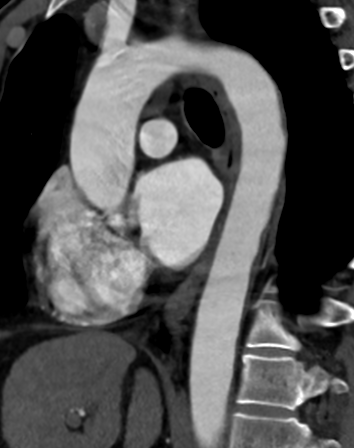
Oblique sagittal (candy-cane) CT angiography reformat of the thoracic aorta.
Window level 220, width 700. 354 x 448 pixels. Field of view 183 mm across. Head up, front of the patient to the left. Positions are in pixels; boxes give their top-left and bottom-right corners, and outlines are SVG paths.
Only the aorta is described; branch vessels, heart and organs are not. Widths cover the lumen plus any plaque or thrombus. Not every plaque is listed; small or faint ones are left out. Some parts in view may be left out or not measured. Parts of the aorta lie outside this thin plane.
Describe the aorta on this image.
Aorta from the ascending part to the descending thoracic part x1=71 y1=37 x2=284 y2=447: no aneurysm, dissection or stenosis, greatest width here about 33 mm.